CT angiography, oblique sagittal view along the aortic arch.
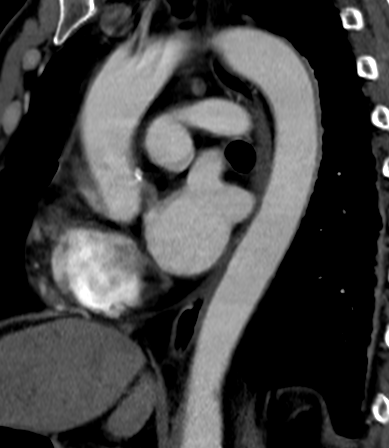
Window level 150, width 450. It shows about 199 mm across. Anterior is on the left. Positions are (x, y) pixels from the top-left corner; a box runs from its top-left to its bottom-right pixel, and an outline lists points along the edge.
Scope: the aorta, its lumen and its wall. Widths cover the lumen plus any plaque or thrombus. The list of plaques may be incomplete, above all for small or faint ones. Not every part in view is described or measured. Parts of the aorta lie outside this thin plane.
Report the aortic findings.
Aorta from the ascending part to the arch: outline (169, 40) (178, 41) (180, 45) (178, 58) (137, 117) (128, 137) (125, 158) (130, 168) (93, 168) (85, 146) (83, 124) (85, 122) (85, 106) (94, 82) (112, 57) (135, 57) (149, 45) (160, 42) (162, 46)
- finding: not aneurysmal, dissected or narrowed
- size: up to about 28 mm wide on this picture
Aorta from the arch to the diaphragm: outline (237, 29) (269, 35) (308, 67) (319, 99) (319, 163) (312, 190) (305, 194) (289, 239) (229, 348) (214, 389) (219, 447) (182, 447) (202, 326) (231, 261) (262, 209) (278, 146) (270, 96) (230, 63) (221, 44) (215, 44) (222, 33)
- finding: single lumen, without aneurysm or stenosis
- size: up to about 24 mm wide on this picture
- non-calcified plaque or thrombus: outline (312, 84) (317, 87) (319, 99) (317, 105) (313, 102); (318, 152)